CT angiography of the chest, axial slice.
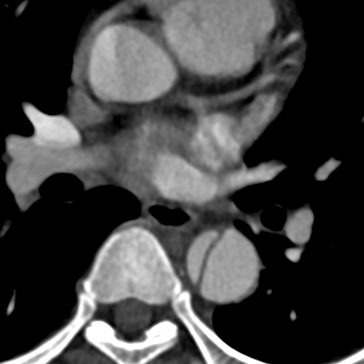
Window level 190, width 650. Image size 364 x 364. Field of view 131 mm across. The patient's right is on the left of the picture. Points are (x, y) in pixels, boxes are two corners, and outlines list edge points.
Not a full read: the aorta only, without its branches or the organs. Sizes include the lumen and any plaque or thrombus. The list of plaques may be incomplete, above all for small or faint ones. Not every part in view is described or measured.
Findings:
Ascending aorta outline (106, 26) (131, 28) (158, 46) (174, 69) (170, 86) (150, 99) (99, 96) (89, 80) (89, 58) (97, 35): single lumen, without aneurysm or stenosis, about 26 mm wide, cut at a slant.
Descending thoracic aorta outline (226, 230) (234, 230) (250, 244) (256, 255) (256, 275) (237, 298) (216, 300) (206, 296) (190, 276) (188, 255) (192, 245) (203, 234): dissection, about 25 mm across. True lumen: outline (207, 232) (211, 238) (198, 275) (193, 279) (188, 270) (188, 255) (192, 245), on the right side. False lumen: outline (227, 230) (234, 230) (250, 244) (256, 256) (256, 275) (237, 298) (216, 300) (206, 296) (201, 287) (208, 257), about 270 HU.
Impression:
Dissection of the descending thoracic aorta. The ascending aorta is spared here and on the rest of the scan: Stanford type B.